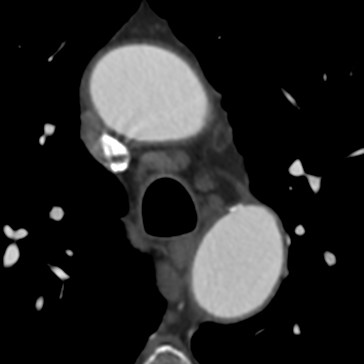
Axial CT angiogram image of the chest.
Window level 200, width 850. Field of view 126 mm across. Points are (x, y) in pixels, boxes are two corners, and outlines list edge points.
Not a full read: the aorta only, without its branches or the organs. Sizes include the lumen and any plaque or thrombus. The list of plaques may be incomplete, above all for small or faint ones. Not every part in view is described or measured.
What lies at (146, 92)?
Contrast-filled lumen of the ascending aorta.
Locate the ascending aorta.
Outline (127, 45) (150, 45) (168, 51) (193, 72) (205, 94) (203, 123) (195, 133) (177, 139) (147, 139) (119, 133) (104, 121) (92, 100) (92, 73) (110, 51).
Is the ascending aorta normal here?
No aneurysm, dissection or stenosis.
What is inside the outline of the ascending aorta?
Contrast-filled lumen: about 420 HU.
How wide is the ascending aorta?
Short axis about 32 mm (oblique cut).
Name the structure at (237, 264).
Contrast-filled lumen of the descending aorta.
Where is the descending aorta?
Outline (235, 205) (262, 207) (274, 219) (280, 235) (282, 262) (270, 291) (256, 307) (236, 316) (220, 316) (198, 302) (192, 287) (192, 270) (206, 234).
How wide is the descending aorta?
About 29 mm wide, cut at a slant.
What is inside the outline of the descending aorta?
Contrast-filled lumen: near 390 HU.
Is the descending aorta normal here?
No aneurysm, dissection or stenosis.